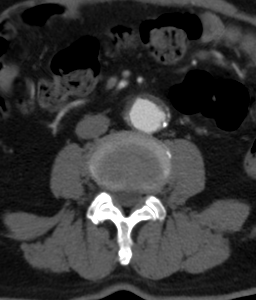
Axial CT angiogram image of the abdomen.
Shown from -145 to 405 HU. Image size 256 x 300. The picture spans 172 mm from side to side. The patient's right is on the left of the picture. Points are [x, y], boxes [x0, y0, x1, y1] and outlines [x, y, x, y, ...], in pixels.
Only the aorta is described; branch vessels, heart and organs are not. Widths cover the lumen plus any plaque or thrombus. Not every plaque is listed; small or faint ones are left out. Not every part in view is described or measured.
Aorta:
Abdominal aorta [125, 95, 168, 132]: no aneurysm, dissection or stenosis, about 25 mm wide, cut at a slant. Lumen: [145, 116]. Non-calcified wall material: [158, 104], on the left anterior side, near 30 HU. Calcified plaque: [164, 124], on the left posterior side.
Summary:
No aneurysm, dissection or stenosis here. Atherosclerosis, with calcified and non-calcified wall material.